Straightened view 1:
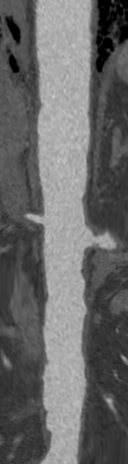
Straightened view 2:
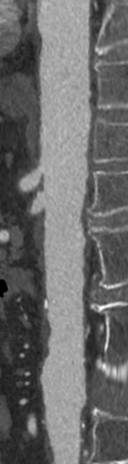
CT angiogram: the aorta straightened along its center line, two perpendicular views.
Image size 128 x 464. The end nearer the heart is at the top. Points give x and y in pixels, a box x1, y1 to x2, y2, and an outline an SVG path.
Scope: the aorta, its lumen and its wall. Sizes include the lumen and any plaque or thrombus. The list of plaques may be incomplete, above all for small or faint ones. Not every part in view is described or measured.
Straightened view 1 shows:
Aorta from the descending thoracic part to the abdominal part x1=33 y1=0 x2=96 y2=463: single lumen, without aneurysm or stenosis. Non-calcified wall material: (x=83, y=337).
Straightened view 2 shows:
Aorta from the descending thoracic part to the abdominal part x1=32 y1=0 x2=93 y2=463: single lumen, without aneurysm or stenosis. Non-calcified wall material: (x=39, y=41); (x=46, y=333). Calcified plaque: (x=46, y=304).
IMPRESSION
No aneurysm, dissection or stenosis here. Atherosclerosis, with calcified plaque and non-calcified plaque or thrombus.